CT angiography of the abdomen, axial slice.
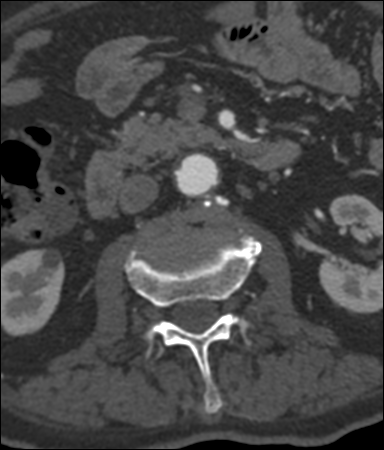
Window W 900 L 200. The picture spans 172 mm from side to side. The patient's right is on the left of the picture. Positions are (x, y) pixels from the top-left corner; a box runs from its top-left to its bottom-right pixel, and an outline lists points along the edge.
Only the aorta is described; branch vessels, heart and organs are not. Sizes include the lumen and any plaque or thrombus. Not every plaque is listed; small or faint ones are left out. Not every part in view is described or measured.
FINDINGS
Abdominal aorta (176, 156)-(219, 192): no aneurysm, dissection or stenosis, measuring 20 by 16 mm.
Conclusion:
No aneurysm, dissection or stenosis here.